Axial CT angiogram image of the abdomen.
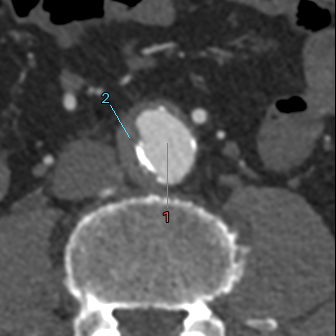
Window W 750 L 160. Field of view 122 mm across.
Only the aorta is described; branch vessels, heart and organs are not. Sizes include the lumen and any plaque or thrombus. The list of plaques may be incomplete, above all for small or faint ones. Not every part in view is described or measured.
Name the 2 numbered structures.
1. True lumen of the abdominal aorta.
2. Non-calcified plaque or thrombus in the abdominal aorta.
Dissection of the abdominal aorta. Aortic wall calcification.